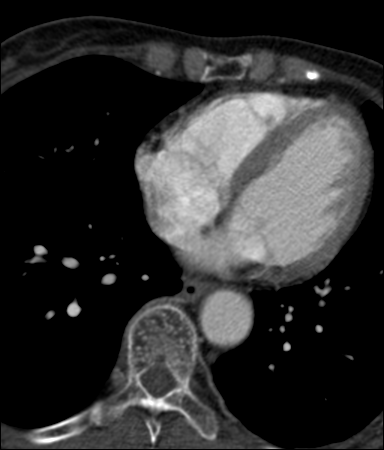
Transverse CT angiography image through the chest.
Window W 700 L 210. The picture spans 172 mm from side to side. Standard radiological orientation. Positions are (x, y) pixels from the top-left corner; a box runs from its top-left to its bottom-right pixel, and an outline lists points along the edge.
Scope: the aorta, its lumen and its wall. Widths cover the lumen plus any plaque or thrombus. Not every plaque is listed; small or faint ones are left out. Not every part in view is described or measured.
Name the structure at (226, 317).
Lumen of the descending aorta.
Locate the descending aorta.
Outline (216, 291) (231, 291) (248, 303) (249, 326) (245, 335) (236, 342) (210, 341) (203, 331) (204, 306) (207, 299).
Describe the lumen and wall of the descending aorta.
Lumen: near 280 HU.
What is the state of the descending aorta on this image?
No aneurysm, dissection or stenosis.
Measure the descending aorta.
Measuring 24 by 21 mm.